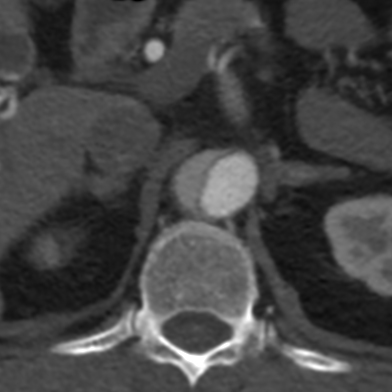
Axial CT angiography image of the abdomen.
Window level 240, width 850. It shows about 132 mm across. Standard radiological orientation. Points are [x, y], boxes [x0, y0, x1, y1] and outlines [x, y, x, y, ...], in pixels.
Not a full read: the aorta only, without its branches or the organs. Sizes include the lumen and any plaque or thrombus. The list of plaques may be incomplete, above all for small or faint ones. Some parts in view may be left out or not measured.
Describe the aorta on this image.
Abdominal aorta outline [202, 155, 244, 159, 256, 169, 252, 196, 229, 215, 208, 215, 180, 199, 178, 175]: dissected, with a true and a false lumen, measuring 27 by 20 mm. True lumen: [229, 185], along the left wall. False lumen: outline [202, 155, 210, 155, 211, 159, 200, 176, 190, 174, 187, 177, 198, 179, 200, 184, 195, 189, 199, 197, 193, 199, 192, 206, 187, 206, 180, 199, 178, 176, 183, 170, 188, 171, 192, 167, 190, 163], on the right side, about 210 HU.